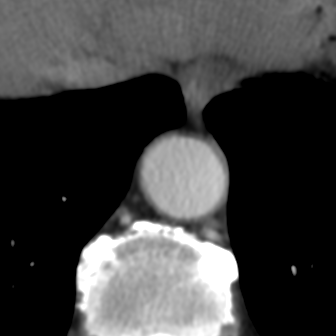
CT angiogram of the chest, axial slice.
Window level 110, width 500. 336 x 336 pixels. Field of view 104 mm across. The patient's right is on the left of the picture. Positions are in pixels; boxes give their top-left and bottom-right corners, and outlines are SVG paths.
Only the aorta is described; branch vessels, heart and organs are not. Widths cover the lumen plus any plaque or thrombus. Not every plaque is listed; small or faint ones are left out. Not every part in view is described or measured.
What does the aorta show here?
Descending thoracic aorta: outline M169 139L198 141L222 165V195L202 215L175 217L147 189L145 159L156 145Z
- finding: no aneurysm, dissection or stenosis
- size: 26 x 24 mm
- patent lumen: near 210 HU